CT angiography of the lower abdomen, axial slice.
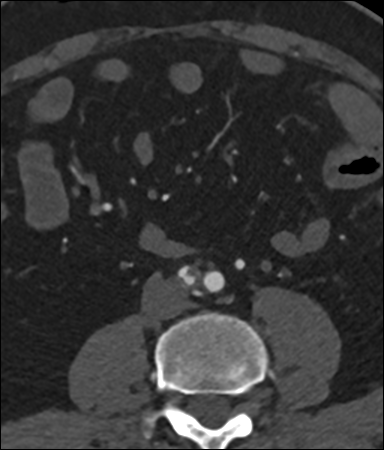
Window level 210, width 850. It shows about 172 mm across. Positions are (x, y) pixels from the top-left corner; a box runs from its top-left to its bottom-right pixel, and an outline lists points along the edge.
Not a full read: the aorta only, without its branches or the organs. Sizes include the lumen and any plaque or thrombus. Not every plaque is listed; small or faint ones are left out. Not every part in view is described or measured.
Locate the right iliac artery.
(189, 276).
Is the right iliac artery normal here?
No dissection or stenosis seen.